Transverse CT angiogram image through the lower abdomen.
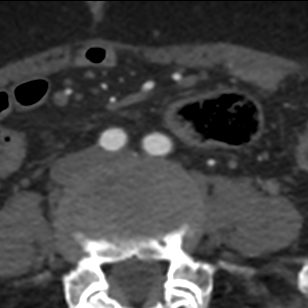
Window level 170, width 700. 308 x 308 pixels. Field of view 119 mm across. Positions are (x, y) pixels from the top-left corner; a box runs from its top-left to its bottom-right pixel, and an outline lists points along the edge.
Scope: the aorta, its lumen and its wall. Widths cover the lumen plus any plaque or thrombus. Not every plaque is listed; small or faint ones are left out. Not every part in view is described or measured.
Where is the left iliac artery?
(145, 133)-(170, 153).
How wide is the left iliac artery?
Short axis about 8 mm (oblique cut).
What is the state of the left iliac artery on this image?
Single lumen, without aneurysm or stenosis.
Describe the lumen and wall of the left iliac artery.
Patent lumen: about 320 HU.